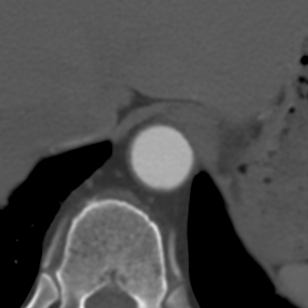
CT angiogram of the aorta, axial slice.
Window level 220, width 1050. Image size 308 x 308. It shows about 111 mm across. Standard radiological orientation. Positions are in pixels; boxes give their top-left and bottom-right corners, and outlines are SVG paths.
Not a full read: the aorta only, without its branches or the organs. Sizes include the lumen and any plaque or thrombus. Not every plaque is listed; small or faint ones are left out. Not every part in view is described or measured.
Findings:
Aorta outline M151 127L174 129L191 149L188 172L173 187L146 184L133 169L131 153L134 141Z: no aneurysm, dissection or stenosis, measuring 22 by 22 mm.
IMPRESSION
No aneurysm, dissection or stenosis here.